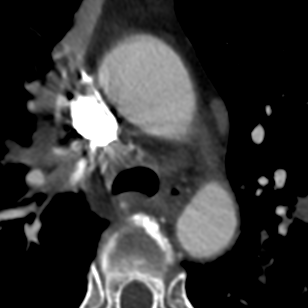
Transverse CT angiography image through the chest.
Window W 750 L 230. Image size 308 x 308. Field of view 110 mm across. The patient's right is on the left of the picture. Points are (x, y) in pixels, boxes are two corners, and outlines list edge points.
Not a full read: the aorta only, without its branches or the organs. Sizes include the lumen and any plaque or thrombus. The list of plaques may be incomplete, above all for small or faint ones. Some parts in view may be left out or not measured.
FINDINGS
Ascending aorta outline (136, 37) (155, 38) (164, 44) (180, 60) (187, 74) (193, 93) (193, 110) (181, 133) (155, 135) (145, 131) (119, 110) (119, 104) (98, 83) (98, 71) (104, 59) (119, 44): not aneurysmal, dissected or narrowed, about 28 mm wide, cut at a slant.
Descending thoracic aorta outline (207, 184) (216, 184) (230, 199) (234, 230) (228, 241) (216, 251) (192, 254) (177, 235) (177, 222): no aneurysm, dissection or stenosis, about 19 mm wide, cut at a slant.
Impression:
No aneurysm, dissection or stenosis here.